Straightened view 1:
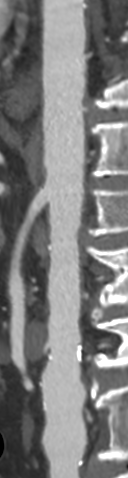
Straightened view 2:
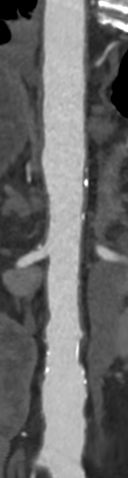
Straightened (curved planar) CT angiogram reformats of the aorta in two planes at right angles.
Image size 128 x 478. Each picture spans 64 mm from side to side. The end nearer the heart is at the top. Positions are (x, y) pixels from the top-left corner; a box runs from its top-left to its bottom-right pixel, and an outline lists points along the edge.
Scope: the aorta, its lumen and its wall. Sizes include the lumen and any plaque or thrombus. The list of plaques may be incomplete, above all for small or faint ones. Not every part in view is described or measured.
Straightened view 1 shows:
[{"segment": "aorta from the descending thoracic part to the abdominal part", "location": "outline (42, 0) (88, 5) (85, 194) (77, 242) (88, 442) (79, 477) (50, 477) (41, 442) (45, 413) (38, 384) (49, 353) (51, 259) (48, 205) (37, 190) (44, 180)", "finding": "no aneurysm, dissection or stenosis", "size": "greatest width here about 22 mm", "calcified plaque": "(51, 357); (79, 354); (80, 463)"}]
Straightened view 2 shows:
[{"segment": "aorta from the descending thoracic part to the abdominal part", "location": "outline (40, 0) (86, 4) (88, 186) (77, 289) (83, 332) (78, 355) (87, 381) (80, 456) (85, 477) (50, 477) (33, 464) (46, 424) (42, 331) (50, 318)", "finding": "no aneurysm, dissection or stenosis", "size": "greatest width here about 22 mm", "non-calcified plaque or thrombus": "(41, 11)", "calcified plaque": "(47, 369); (77, 349); (86, 182)"}]
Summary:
No aneurysm, dissection or stenosis here. Atherosclerosis, with calcified plaque and non-calcified plaque or thrombus.